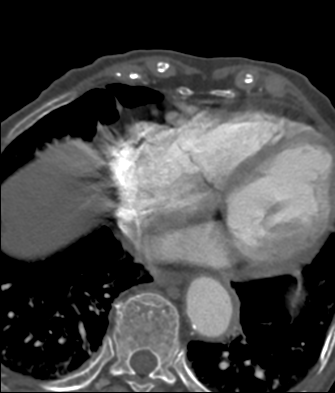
Transverse CT angiography image through the aorta.
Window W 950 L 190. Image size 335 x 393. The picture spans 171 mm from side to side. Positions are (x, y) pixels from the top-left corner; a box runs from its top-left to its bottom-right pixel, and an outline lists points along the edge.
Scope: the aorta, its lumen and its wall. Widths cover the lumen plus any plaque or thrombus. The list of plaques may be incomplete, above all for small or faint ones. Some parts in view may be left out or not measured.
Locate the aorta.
Outline (200, 278) (222, 279) (239, 296) (240, 313) (236, 323) (227, 332) (217, 336) (195, 333) (183, 317) (183, 297) (190, 286).
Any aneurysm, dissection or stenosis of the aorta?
Not aneurysmal, dissected or narrowed.
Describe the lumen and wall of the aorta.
Patent lumen: outline (200, 278) (209, 278) (217, 282) (226, 291) (230, 301) (231, 312) (227, 325) (218, 334) (201, 332) (187, 313) (187, 299) (191, 285), near 350 HU. Non-calcified wall material: outline (185, 294) (188, 295) (186, 313) (192, 321) (190, 326) (182, 313) (182, 300), on the right side; outline (217, 278) (227, 282) (236, 291) (240, 300) (239, 317) (227, 332) (224, 330) (232, 312) (231, 301) (227, 291) (216, 281), along the left wall.
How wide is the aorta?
Diameter about 30 mm.